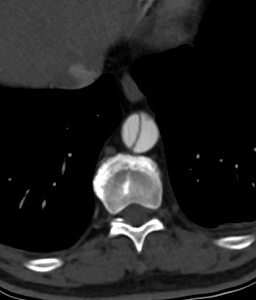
Axial CT angiogram image of the aorta.
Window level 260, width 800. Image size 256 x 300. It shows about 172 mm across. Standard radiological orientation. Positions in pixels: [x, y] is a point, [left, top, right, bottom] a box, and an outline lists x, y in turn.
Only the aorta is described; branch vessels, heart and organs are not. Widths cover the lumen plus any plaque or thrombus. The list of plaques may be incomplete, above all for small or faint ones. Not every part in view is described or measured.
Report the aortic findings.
Aorta [122, 113, 158, 152]: dissection, with two lumens, measuring 27 by 25 mm. True lumen: [131, 127], along the right wall, about 400 HU. False lumen: outline [141, 115, 147, 115, 153, 120, 158, 130, 158, 136, 155, 143, 149, 149, 143, 152, 134, 152, 131, 147, 142, 125, 140, 120], along the left posterior wall, near 420 HU.